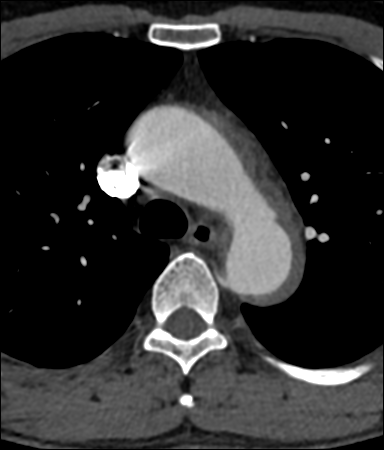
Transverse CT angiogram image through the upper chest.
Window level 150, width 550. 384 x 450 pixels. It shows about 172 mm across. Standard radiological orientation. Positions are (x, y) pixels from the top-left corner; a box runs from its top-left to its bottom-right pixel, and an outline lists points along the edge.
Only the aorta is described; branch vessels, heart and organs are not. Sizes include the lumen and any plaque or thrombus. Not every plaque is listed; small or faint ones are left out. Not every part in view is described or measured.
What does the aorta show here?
Aortic arch outline (186, 102) (203, 105) (217, 116) (238, 122) (282, 181) (302, 227) (305, 245) (300, 277) (284, 297) (254, 302) (225, 287) (215, 275) (212, 255) (215, 244) (230, 228) (227, 215) (156, 185) (147, 177) (149, 160) (129, 146) (129, 134) (144, 114): mildly dilated, cut lengthwise, about 39 mm wide. Lumen: (194, 160). Non-calcified plaque or thrombus: outline (230, 228) (233, 228) (233, 239) (225, 260) (225, 278) (222, 278) (215, 275) (212, 255) (215, 244); outline (186, 102) (203, 105) (215, 116) (238, 122) (282, 181) (302, 227) (305, 245) (300, 277) (284, 297) (269, 302) (241, 297) (241, 294) (270, 293) (281, 285) (291, 267) (290, 239) (275, 221) (276, 213) (243, 171) (233, 149) (215, 128) (183, 108).